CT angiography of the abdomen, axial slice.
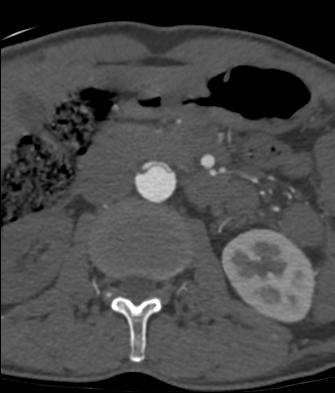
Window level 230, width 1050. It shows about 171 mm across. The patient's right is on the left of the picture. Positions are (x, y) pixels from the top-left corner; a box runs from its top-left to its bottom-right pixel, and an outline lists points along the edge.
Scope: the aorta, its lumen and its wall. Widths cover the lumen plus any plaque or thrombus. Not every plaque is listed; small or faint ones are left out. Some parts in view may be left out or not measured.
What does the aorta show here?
Abdominal aorta: (135, 162)-(175, 201)
- finding: dissection
- size: measuring 21 by 20 mm
- true lumen: (148, 165), on the anterior side, about 390 HU
- false lumen: (157, 184), near 500 HU